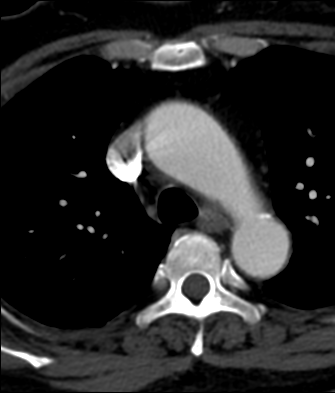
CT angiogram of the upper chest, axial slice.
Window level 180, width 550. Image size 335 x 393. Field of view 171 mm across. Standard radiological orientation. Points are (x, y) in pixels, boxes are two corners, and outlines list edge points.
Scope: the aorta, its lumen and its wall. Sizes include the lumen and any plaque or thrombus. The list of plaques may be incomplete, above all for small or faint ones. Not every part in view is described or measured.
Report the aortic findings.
Aortic arch: outline (171, 102) (201, 109) (219, 124) (244, 165) (260, 209) (287, 232) (289, 246) (285, 262) (274, 274) (253, 275) (243, 269) (233, 257) (236, 222) (232, 214) (217, 199) (168, 175) (148, 156) (144, 136) (147, 119) (158, 107)
- finding: mildly dilated
- size: seen along its length, about 37 mm in width